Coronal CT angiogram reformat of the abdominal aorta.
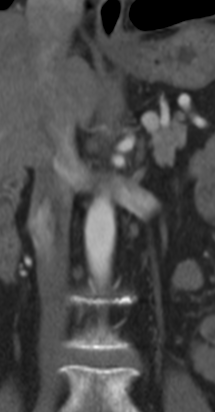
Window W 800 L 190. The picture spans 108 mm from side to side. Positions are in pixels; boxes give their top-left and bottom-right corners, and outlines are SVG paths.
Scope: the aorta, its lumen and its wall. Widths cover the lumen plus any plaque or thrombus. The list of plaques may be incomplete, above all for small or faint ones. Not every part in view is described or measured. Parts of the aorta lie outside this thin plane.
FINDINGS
Abdominal aorta x1=85 y1=196 x2=114 y2=277: single lumen, without aneurysm or stenosis, greatest width here about 14 mm.
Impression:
No aneurysm, dissection or stenosis here.